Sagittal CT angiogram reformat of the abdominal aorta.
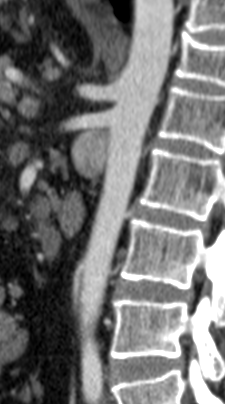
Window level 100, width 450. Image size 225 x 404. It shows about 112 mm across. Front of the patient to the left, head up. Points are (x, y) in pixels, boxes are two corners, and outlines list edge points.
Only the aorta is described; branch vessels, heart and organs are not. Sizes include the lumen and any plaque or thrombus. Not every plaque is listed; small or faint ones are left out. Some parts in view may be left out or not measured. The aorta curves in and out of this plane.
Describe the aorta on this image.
Aorta from the descending thoracic part to the abdominal part outline (136, 0) (171, 0) (170, 54) (142, 133) (125, 213) (108, 262) (97, 313) (89, 324) (91, 332) (85, 332) (82, 322) (83, 266) (105, 193) (111, 135) (104, 114) (118, 104) (109, 96) (108, 86) (122, 76) (130, 61): unremarkable, up to about 20 mm wide on this picture.